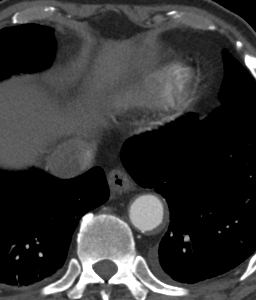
Axial CT angiography image of the aorta.
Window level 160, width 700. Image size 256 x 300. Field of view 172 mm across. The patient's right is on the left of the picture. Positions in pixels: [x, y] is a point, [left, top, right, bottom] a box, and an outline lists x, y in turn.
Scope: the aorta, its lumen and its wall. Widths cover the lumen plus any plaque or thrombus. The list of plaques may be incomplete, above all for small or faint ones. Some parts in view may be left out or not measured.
Aorta:
Aorta [128, 192, 167, 233]: non-enhancing thickening of the wall, about 28 mm across. Patent lumen: outline [145, 195, 156, 197, 162, 207, 161, 221, 156, 226, 147, 230, 135, 226, 130, 218, 131, 205, 136, 199], 70% of the cross-section, near 300 HU. Wall thickening: outline [163, 202, 167, 209, 165, 224, 156, 232, 145, 233, 145, 231, 151, 230, 162, 221], along the left posterior wall, near 40 HU.
Impression:
Non-enhancing wall thickening of the aorta.